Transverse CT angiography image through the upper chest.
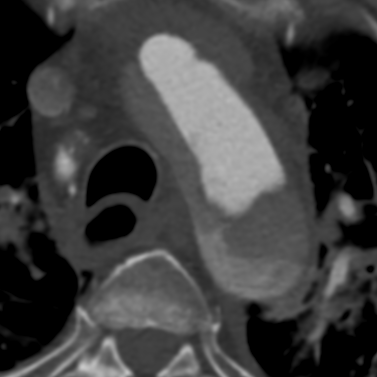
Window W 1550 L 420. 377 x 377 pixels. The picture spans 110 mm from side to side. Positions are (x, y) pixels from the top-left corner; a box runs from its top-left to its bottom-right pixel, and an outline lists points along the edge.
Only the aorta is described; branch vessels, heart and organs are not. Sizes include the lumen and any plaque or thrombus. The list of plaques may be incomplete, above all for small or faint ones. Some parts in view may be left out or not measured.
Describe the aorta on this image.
Aortic arch: outline (156, 33) (169, 33) (189, 42) (200, 58) (222, 72) (259, 119) (284, 169) (286, 183) (305, 208) (309, 275) (298, 291) (265, 298) (239, 296) (225, 289) (202, 259) (188, 205) (175, 179) (175, 146) (142, 90) (129, 77) (129, 65) (142, 43)
- finding: dissection
- size: cut lengthwise, about 32 mm wide
- true lumen: outline (156, 33) (184, 39) (200, 58) (222, 72) (259, 119) (284, 169) (284, 183) (277, 190) (262, 193) (239, 216) (226, 216) (207, 202) (198, 165) (140, 68) (138, 51), about 680 HU
- false lumen: (261, 253), near 160 HU